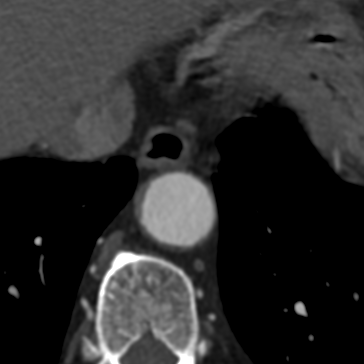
CT angiogram of the chest, axial slice.
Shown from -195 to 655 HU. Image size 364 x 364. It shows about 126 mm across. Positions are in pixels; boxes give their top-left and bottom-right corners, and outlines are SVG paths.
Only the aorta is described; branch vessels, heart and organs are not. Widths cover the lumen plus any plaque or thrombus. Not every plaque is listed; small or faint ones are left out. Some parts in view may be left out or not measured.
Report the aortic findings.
Descending thoracic aorta: x1=133 y1=173 x2=213 y2=245
- finding: not aneurysmal, dissected or narrowed
- size: measuring 29 by 25 mm
- non-calcified wall material: outline M145 180L150 184L140 204V215L135 216L133 198Z, on the right side